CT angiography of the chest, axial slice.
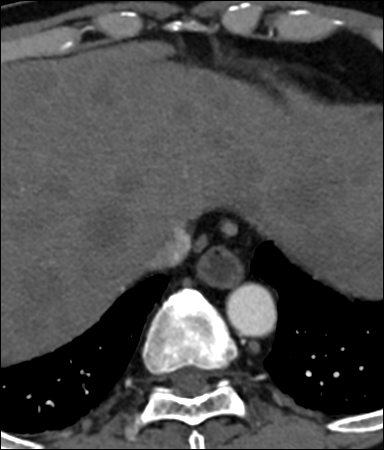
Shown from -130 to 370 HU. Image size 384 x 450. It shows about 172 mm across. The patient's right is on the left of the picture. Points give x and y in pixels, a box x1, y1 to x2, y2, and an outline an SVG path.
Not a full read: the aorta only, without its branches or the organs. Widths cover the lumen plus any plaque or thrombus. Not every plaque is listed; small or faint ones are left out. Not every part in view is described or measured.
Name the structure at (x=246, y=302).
Lumen of the descending aorta.
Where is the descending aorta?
Outline M244 287L260 288L269 297L273 317L270 326L263 332L244 333L230 316V301L233 295Z.
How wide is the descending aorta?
Diameter about 21 mm.
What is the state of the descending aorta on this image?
No aneurysm, dissection or stenosis.
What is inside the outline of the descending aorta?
Lumen: near 230 HU.